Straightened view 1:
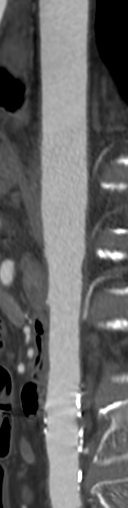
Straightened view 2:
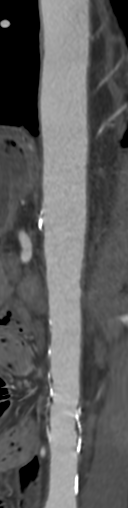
Straightened (curved planar) CT angiogram reformats of the aorta in two planes at right angles.
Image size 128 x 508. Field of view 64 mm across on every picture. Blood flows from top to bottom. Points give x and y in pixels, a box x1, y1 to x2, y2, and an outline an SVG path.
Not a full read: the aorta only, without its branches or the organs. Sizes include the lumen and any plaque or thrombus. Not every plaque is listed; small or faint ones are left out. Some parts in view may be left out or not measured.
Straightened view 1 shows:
Aorta from the descending thoracic part to the abdominal part x1=40 y1=0 x2=87 y2=507: single lumen, without aneurysm or stenosis, up to about 22 mm wide on this picture. Wall calcification: (x=78, y=404); (x=79, y=477); (x=80, y=433).
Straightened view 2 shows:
Aorta from the descending thoracic part to the abdominal part x1=36 y1=0 x2=88 y2=507: not aneurysmal, dissected or narrowed, greatest width here about 22 mm. Wall calcification: (x=76, y=416); (x=76, y=486); (x=78, y=448).
IMPRESSION
No aneurysm, dissection or stenosis here. Calcified plaque.